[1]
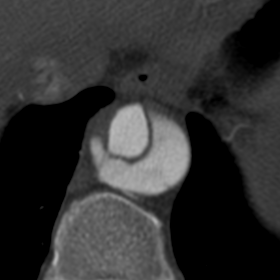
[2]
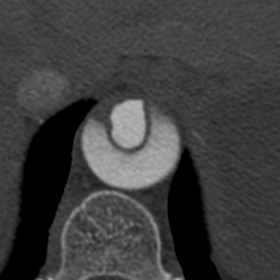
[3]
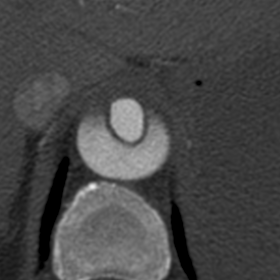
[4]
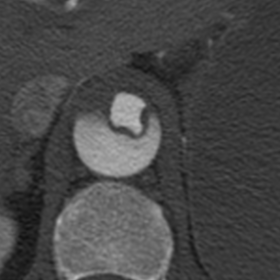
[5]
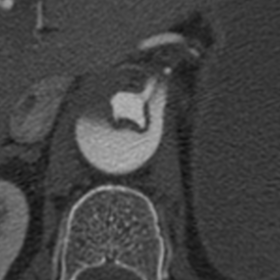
Axial CT angiogram series of the aorta from top to bottom.
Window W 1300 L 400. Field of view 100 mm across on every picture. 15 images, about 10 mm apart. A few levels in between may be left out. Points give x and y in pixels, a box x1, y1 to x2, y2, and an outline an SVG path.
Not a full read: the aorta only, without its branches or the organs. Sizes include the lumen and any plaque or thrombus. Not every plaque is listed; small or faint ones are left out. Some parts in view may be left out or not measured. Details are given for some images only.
Image 1. Aorta x1=90 y1=104 x2=189 y2=195: dissected, with a true and a false lumen, about 34 mm across. True lumen: (x=123, y=128), on the right anterior side. False lumen: (x=169, y=145), on the left side, near 560 HU.
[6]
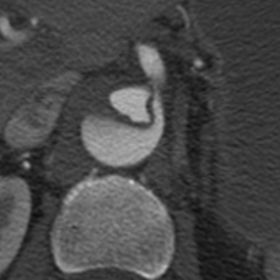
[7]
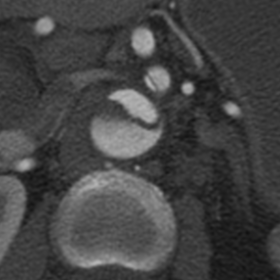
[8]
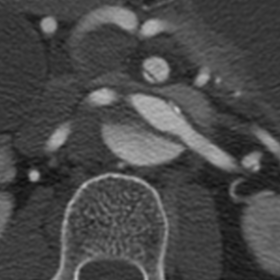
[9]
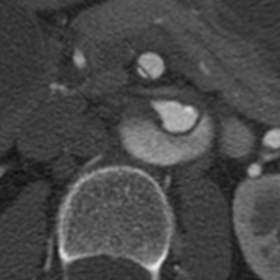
Image 8. Abdominal aorta x1=102 y1=93 x2=206 y2=165: dissected, with a true and a false lumen, about 25 mm wide, cut at a slant. True lumen: (x=143, y=103), on the anterior side. False lumen: (x=138, y=147), along the right posterior wall, near 470 HU.
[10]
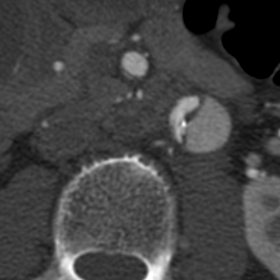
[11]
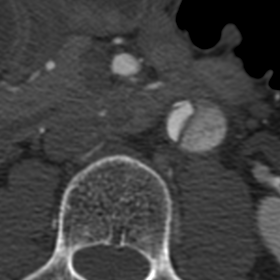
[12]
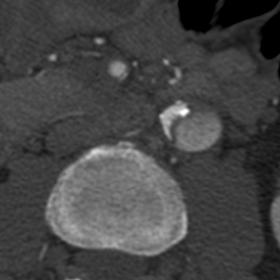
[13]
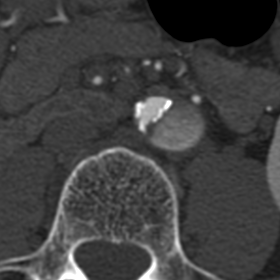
Image 10. Abdominal aorta x1=169 y1=95 x2=230 y2=152: dissection, with two lumens, 23 x 20 mm. True lumen: (x=187, y=104), along the right anterior wall. False lumen: (x=209, y=129), along the left posterior wall, near 360 HU. Wall calcification: (x=183, y=124), along the right posterior wall.
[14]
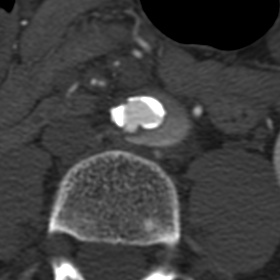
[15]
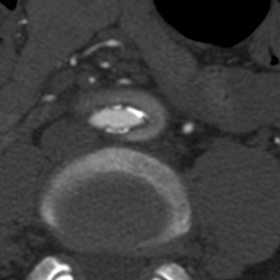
Image 15. Abdominal aorta x1=88 y1=91 x2=164 y2=139: dissected, with a true and a false lumen, cut lengthwise, about 16 mm wide. True lumen: (x=116, y=121). False lumen: (x=154, y=112), about 250 HU. Wall calcification: (x=138, y=113).
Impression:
Dissection of the aorta, seen from images 1 to 15, widest on image 1 (short axis about 32 mm). Calcified plaque.